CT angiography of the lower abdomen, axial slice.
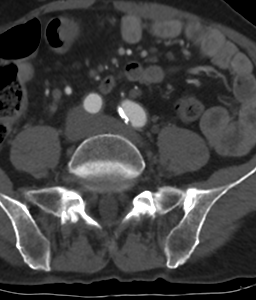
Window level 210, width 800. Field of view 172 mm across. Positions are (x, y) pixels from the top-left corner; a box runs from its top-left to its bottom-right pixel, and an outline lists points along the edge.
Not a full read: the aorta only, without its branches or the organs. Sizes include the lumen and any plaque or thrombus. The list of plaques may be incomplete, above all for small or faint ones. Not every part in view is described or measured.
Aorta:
Right iliac artery (95, 100): no dissection or stenosis seen.
Left iliac artery (123, 106): no dissection or stenosis seen.
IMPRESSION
No dissection or stenosis here. Atherosclerosis, with aortic wall calcification.